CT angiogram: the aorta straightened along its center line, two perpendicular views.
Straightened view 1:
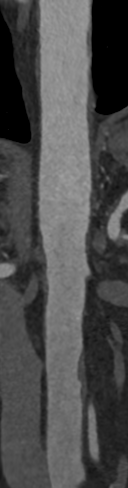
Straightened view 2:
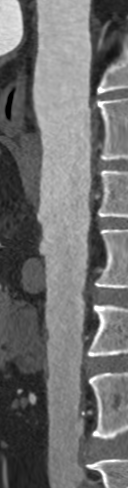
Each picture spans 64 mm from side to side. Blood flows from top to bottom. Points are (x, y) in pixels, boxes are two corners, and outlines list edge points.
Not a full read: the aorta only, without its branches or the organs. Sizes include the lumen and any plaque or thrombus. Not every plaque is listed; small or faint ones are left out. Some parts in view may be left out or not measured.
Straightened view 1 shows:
Aorta from the descending thoracic part to the abdominal part (38, 0)-(91, 487): mild dilatation in the abdominal part, greatest width here about 26 mm. Non-calcified wall material: (80, 371), near 30 HU.
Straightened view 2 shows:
Aorta from the descending thoracic part to the abdominal part (32, 0)-(94, 487): mildly dilated in the abdominal part, up to about 28 mm wide on this picture.
Impression:
Mild dilatation of the abdominal aorta. Atherosclerosis, with non-calcified plaque or thrombus.